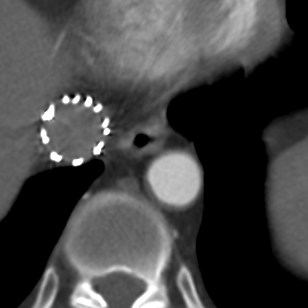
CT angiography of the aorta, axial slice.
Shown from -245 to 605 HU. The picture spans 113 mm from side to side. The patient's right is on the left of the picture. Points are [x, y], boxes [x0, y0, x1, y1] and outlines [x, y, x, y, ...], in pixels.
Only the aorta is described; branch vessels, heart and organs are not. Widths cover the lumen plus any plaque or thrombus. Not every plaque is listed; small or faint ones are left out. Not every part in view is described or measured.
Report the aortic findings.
Aorta [147, 152, 199, 206]: no aneurysm, dissection or stenosis, about 20 mm across.